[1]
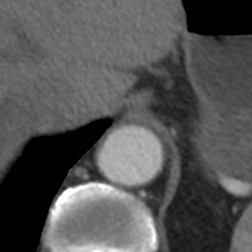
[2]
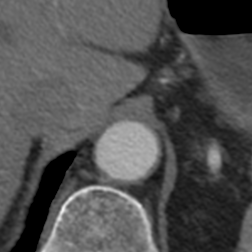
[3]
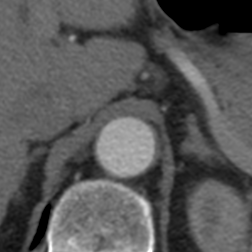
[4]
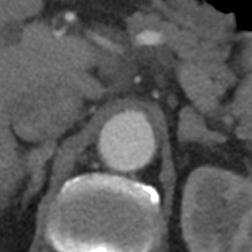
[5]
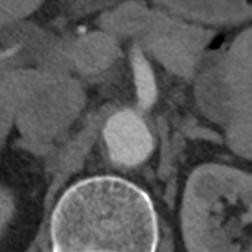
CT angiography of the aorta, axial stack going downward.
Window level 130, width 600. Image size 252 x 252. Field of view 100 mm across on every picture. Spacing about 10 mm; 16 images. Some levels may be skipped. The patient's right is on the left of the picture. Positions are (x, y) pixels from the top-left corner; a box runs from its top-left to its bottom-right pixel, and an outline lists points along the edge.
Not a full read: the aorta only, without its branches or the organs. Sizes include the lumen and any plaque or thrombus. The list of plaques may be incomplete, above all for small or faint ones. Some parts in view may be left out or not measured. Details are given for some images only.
Image 5. Aorta outline (136, 105) (143, 105) (155, 122) (157, 141) (154, 149) (145, 160) (135, 165) (111, 163) (102, 149) (102, 126) (118, 108): single lumen, without aneurysm or stenosis, 25 x 22 mm. Patent lumen: (127, 137). Non-calcified plaque or thrombus: (106, 149), on the right posterior side; (150, 124), on the left anterior side.
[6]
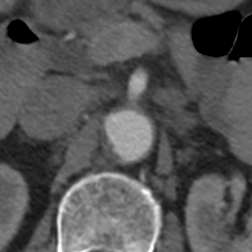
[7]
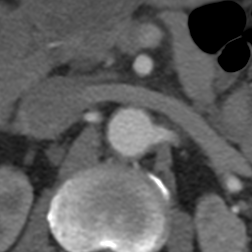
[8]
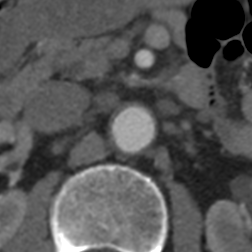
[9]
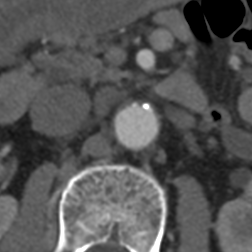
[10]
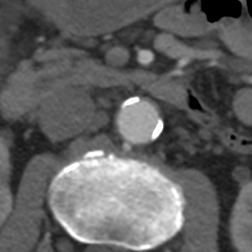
Image 9. Abdominal aorta outline (129, 100) (149, 102) (159, 112) (159, 136) (143, 148) (124, 146) (112, 130) (114, 112): not aneurysmal, dissected or narrowed, diameter about 20 mm. Patent lumen: (135, 126). Wall calcification: (146, 106), on the left anterior side.
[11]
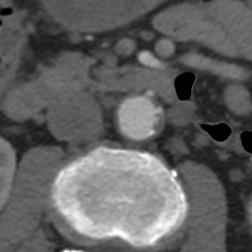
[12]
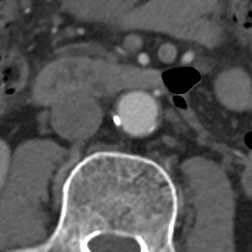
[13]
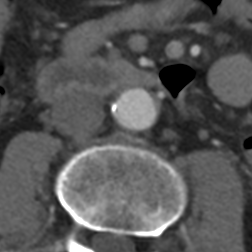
Image 12. Abdominal aorta outline (129, 90) (144, 90) (159, 105) (159, 124) (149, 134) (129, 134) (112, 122) (114, 105): not aneurysmal, dissected or narrowed, measuring 19 by 18 mm. Patent lumen: (137, 112). Wall calcification: (116, 120), along the right wall.
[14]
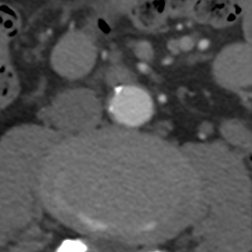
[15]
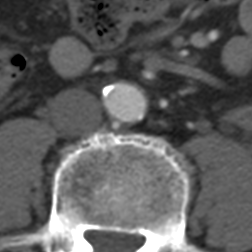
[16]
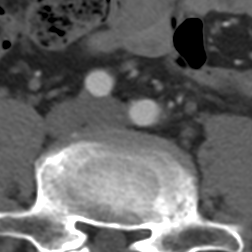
Image 14. Abdominal aorta outline (121, 81) (139, 85) (149, 97) (149, 115) (137, 124) (118, 121) (107, 110) (106, 96): single lumen, without aneurysm or stenosis, diameter about 18 mm. Patent lumen: (133, 107). Non-calcified plaque or thrombus: (109, 96), on the right side. Wall calcification: (118, 89), on the right anterior side.
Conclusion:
No aneurysm, dissection or stenosis on these images. Atherosclerosis, with calcified plaque and non-calcified plaque or thrombus.